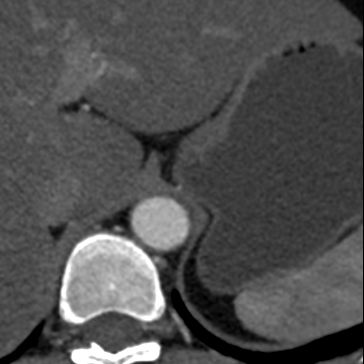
Axial CT angiogram image of the aorta.
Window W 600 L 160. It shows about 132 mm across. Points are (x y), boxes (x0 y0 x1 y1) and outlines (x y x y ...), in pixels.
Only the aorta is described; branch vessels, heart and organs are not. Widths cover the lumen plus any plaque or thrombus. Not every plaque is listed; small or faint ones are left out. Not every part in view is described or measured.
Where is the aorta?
(131 197 188 249).
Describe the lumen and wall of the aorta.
Patent lumen: about 260 HU.
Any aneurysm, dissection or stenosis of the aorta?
Unremarkable.
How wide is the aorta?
Measuring 21 by 19 mm.